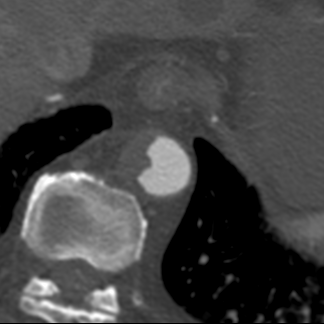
Transverse CT angiography image through the aorta.
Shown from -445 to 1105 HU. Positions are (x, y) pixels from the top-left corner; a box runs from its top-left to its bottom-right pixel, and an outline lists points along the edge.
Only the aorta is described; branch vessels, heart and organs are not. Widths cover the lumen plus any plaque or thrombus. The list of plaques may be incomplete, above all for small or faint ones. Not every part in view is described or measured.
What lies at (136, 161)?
Wall thickening in the aorta.
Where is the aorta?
(124, 134)-(190, 195).
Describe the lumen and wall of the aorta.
Patent lumen: outline (159, 136) (176, 143) (190, 164) (187, 183) (166, 195) (149, 192) (139, 179) (152, 166) (147, 150), on the left side, taking 65% of the vessel's area. Wall thickening: outline (149, 134) (156, 135) (146, 150) (151, 166) (137, 178) (142, 186) (138, 190) (126, 176) (124, 159) (129, 147), along the right wall, near 60 HU.
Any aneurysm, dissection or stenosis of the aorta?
Non-enhancing thickening of the wall.